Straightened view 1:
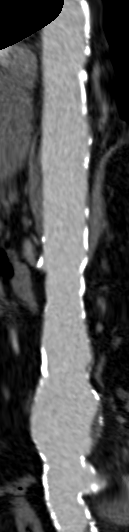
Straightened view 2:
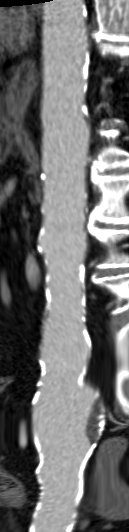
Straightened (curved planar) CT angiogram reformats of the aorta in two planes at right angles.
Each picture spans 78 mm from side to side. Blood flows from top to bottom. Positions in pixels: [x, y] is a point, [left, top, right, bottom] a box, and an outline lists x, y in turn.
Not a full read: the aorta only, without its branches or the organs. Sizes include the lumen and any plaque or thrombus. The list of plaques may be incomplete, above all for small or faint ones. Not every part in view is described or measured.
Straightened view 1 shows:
Aorta from the descending thoracic part to the abdominal part [40, 0, 92, 370]: mildly dilated in the abdominal part, up to about 29 mm wide on this picture. Calcified plaque: [44, 360]; [83, 264]; [84, 5]; [84, 75]; [85, 235]; [86, 160].
Abdominal aorta [29, 354, 104, 531]: aneurysmal, up to about 42 mm wide on this picture. Patent lumen: [63, 416], near 240 HU. Non-calcified wall material: outline [98, 408, 100, 409, 100, 415, 97, 418, 100, 426, 98, 429, 100, 433, 97, 437, 99, 440, 91, 449, 92, 438, 90, 436, 90, 427]. Calcified plaque: [44, 369]; [45, 484]; [80, 500]; [87, 512]; [97, 397].
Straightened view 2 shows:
Aorta from the descending thoracic part to the abdominal part [38, 0, 90, 367]: wider than usual in the abdominal part, greatest width here about 28 mm. Calcified plaque: [48, 296]; [82, 273]; [85, 68].
Abdominal aorta [31, 362, 105, 531]: aneurysmal, up to about 43 mm wide on this picture. Patent lumen: [62, 415]. Non-calcified wall material: [91, 430]. Calcified plaque: [36, 441]; [89, 453]; [101, 424].
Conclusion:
Mild dilatation of the abdominal aorta. Aneurysm of the abdominal aorta. Calcified and non-calcified wall material.